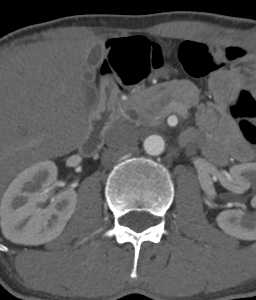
CT angiogram of the abdomen, axial slice.
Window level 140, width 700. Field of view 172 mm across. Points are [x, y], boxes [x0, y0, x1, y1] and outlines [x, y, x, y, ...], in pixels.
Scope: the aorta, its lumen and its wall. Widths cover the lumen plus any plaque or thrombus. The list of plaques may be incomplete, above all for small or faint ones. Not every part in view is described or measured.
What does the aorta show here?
Abdominal aorta outline [152, 135, 159, 136, 163, 141, 163, 149, 157, 154, 148, 153, 144, 146, 145, 140]: single lumen, without aneurysm or stenosis, 14 x 13 mm.